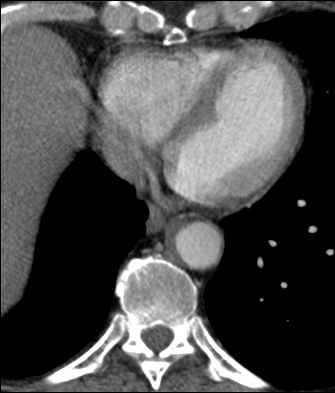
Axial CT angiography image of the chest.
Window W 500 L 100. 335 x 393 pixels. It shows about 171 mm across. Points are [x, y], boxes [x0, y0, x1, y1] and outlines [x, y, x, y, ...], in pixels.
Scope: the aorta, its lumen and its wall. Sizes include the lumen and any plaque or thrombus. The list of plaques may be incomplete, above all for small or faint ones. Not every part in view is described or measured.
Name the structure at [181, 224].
Non-calcified wall material in the descending thoracic aorta.
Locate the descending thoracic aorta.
[169, 212, 220, 266].
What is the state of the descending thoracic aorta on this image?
No aneurysm, dissection or stenosis.
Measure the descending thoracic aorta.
About 27 mm across.
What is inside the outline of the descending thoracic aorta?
Contrast-filled lumen: outline [197, 224, 202, 227, 206, 225, 211, 232, 214, 231, 214, 247, 218, 250, 208, 264, 191, 266, 183, 259, 178, 250, 176, 238, 184, 229], along the posterior wall. Non-calcified wall material: outline [188, 212, 193, 216, 196, 212, 205, 214, 218, 226, 220, 245, 215, 246, 217, 234, 214, 230, 206, 224, 192, 224, 175, 238, 181, 255, 179, 258, 170, 248, 169, 231, 172, 224], on the anterior side, near 20 HU.